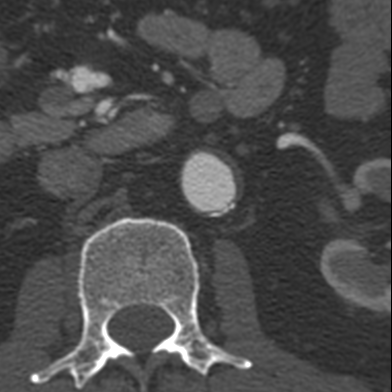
CT angiography of the abdomen, axial slice.
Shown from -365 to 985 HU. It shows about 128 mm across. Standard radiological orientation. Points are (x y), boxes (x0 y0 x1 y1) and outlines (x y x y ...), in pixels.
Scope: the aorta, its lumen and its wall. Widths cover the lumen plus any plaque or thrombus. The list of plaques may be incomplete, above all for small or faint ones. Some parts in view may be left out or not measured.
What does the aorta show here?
Abdominal aorta: (180 151 239 216)
- finding: not aneurysmal, dissected or narrowed
- size: 22 x 19 mm